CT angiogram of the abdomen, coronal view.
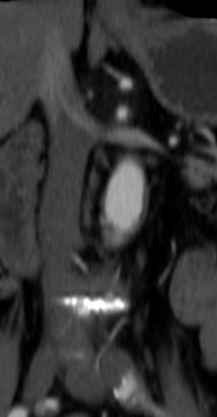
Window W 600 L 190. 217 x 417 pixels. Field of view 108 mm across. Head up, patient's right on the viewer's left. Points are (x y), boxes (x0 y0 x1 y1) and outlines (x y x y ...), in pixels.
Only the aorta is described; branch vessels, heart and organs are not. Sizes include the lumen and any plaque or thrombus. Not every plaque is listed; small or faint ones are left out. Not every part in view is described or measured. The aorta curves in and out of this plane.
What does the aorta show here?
Abdominal aorta (100 162 149 243): single lumen, without aneurysm or stenosis, up to about 22 mm wide on this picture. Lumen: outline (122 162 134 162 140 169 142 205 131 226 124 231 118 231 112 222 107 220 105 197 108 185), about 280 HU. Non-calcified plaque or thrombus: outline (144 182 147 183 148 196 145 202 147 204 146 215 142 223 132 236 123 238 122 243 108 243 107 238 100 235 101 212 105 211 106 221 111 222 118 232 124 232 132 226 142 210).